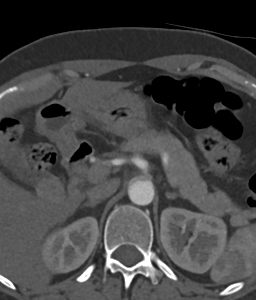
Transverse CT angiography image through the aorta.
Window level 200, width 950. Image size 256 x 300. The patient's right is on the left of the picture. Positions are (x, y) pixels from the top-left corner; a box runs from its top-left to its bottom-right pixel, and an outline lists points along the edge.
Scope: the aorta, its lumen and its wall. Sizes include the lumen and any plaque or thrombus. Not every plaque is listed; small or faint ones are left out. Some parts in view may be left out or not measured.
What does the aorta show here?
Aorta: (129, 181)-(153, 204)
- finding: no aneurysm, dissection or stenosis